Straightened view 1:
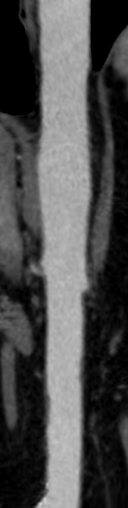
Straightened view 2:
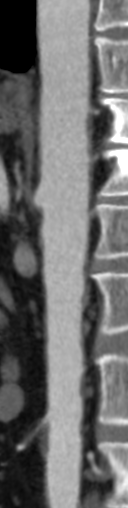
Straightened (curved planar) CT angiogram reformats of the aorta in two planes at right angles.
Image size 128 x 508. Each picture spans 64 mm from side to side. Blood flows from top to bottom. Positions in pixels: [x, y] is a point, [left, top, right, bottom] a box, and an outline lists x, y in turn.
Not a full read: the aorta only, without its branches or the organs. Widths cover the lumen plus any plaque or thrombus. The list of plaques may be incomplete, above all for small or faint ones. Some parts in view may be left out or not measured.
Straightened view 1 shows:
Aorta from the descending thoracic part to the abdominal part [39, 0, 88, 507]: no aneurysm, dissection or stenosis, greatest width here about 24 mm.
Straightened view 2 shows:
Aorta from the descending thoracic part to the abdominal part [35, 0, 88, 507]: single lumen, without aneurysm or stenosis, up to about 24 mm wide on this picture.
Summary:
No aneurysm, dissection or stenosis here.